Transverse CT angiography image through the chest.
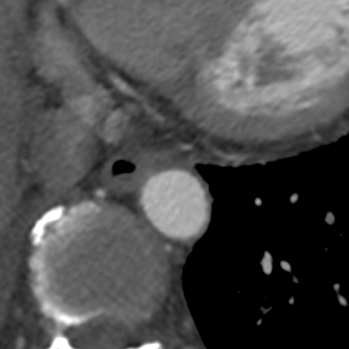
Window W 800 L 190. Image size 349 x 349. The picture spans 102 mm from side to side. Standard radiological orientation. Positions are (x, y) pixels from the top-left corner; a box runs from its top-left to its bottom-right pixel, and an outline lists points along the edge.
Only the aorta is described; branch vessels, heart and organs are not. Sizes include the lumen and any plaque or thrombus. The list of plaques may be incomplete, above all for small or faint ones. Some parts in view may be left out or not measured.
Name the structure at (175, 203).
Lumen of the descending aorta.
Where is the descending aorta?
(142, 169)-(206, 237).
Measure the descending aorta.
21 x 18 mm.
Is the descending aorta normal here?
No aneurysm, dissection or stenosis.
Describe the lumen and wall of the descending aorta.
Lumen: near 320 HU.